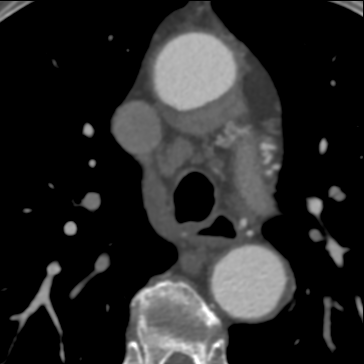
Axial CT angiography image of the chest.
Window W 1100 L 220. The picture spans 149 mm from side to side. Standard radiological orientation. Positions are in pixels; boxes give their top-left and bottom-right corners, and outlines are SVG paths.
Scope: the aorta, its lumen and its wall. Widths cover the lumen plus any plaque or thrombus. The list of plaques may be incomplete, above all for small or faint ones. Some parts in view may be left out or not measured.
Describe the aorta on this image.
Ascending aorta x1=155 y1=33 x2=240 y2=135: borderline in width, below aneurysm size; no dissection or stenosis, diameter about 39 mm. Lumen: (x=193, y=69), on the anterior side, near 440 HU. Non-calcified plaque or thrombus: outline M236 79L240 85V107L236 118L226 128L200 135L179 128L168 117L164 106L166 104L179 111L198 108L227 92Z, along the posterior wall, near 100 HU.
Descending aorta x1=212 y1=245 x2=291 y2=318: mild dilatation, measuring 33 by 30 mm. Non-calcified plaque or thrombus: (x=284, y=296), on the left side, about 50 HU.